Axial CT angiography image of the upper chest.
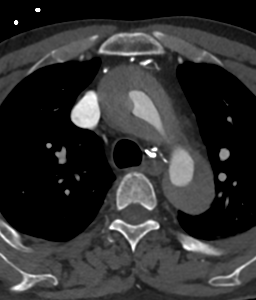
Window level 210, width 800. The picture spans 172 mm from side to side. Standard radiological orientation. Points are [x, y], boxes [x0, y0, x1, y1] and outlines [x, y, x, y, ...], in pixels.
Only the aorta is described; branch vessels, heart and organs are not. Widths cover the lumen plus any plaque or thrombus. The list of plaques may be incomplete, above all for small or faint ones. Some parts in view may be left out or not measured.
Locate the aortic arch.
Outline [120, 65, 137, 65, 158, 83, 170, 100, 183, 145, 204, 158, 210, 171, 212, 198, 202, 211, 184, 211, 166, 197, 163, 179, 168, 171, 172, 152, 169, 145, 120, 130, 103, 115, 96, 90, 105, 72].
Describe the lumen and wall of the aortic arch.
True lumen: [144, 108]; [181, 169]. False lumen: outline [120, 65, 137, 65, 158, 83, 167, 95, 173, 108, 180, 130, 182, 140, 180, 142, 165, 144, 162, 141, 151, 141, 144, 137, 120, 130, 106, 119, 102, 113, 102, 107, 96, 91, 105, 72, 109, 68]; outline [187, 149, 200, 154, 204, 158, 210, 171, 212, 198, 202, 211, 184, 211, 177, 207, 174, 201, 172, 202, 166, 197, 164, 190, 163, 179, 168, 172, 171, 183, 176, 186, 184, 186, 192, 179, 194, 162, 186, 150].
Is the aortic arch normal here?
Dissection, with two lumens.
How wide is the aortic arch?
Cut lengthwise, about 41 mm wide.